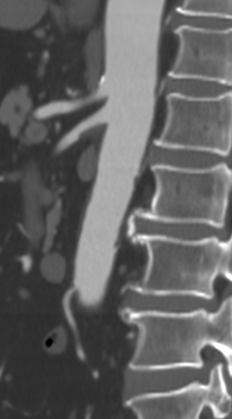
Sagittal CT angiography reformat of the abdominal aorta.
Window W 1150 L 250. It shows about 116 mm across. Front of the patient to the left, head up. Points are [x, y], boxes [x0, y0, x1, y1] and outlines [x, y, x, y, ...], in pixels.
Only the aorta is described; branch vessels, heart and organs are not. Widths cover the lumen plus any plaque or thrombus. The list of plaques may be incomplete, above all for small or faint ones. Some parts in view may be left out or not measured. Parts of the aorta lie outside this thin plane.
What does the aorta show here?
Aorta from the descending thoracic part to the abdominal part outline [107, 0, 164, 0, 164, 5, 150, 134, 119, 228, 108, 285, 100, 302, 84, 305, 72, 280, 78, 239, 96, 179, 97, 158, 106, 127, 103, 123, 106, 88, 97, 81, 105, 69]: not aneurysmal, dissected or narrowed, greatest width here about 28 mm. Wall calcification: [103, 79].